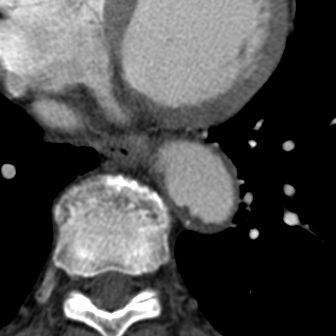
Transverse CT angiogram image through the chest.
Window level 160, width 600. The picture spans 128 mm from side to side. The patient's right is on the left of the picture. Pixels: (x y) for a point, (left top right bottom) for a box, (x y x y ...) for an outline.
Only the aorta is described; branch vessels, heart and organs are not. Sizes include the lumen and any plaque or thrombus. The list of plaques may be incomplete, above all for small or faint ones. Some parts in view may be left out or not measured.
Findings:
Descending aorta (160 142 236 226): not aneurysmal, dissected or narrowed, about 25 mm wide, cut at a slant. Non-calcified wall material: outline (183 204 187 204 194 215 198 214 205 225 189 223 177 210 177 206), on the posterior side, near 20 HU.
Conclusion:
No aneurysm, dissection or stenosis here. Non-calcified plaque or thrombus.